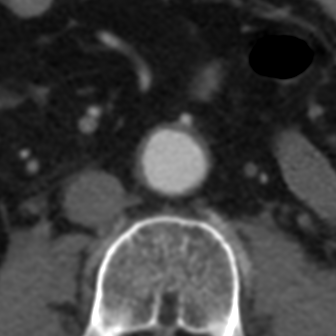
Axial CT angiogram image of the abdomen.
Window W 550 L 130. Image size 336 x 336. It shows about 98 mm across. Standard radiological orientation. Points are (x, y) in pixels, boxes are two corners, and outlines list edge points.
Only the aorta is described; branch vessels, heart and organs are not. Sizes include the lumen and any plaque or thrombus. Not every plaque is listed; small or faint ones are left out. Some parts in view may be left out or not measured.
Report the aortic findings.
Abdominal aorta (135, 129)-(207, 197): single lumen, without aneurysm or stenosis, 22 x 20 mm. Patent lumen: (171, 162). Non-calcified wall material: outline (143, 142) (147, 143) (143, 155) (146, 177) (141, 180) (135, 169) (135, 155), along the right wall, about 50 HU.